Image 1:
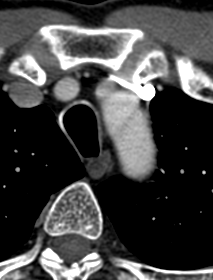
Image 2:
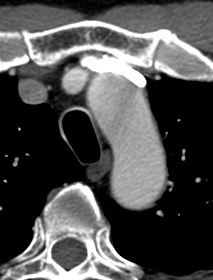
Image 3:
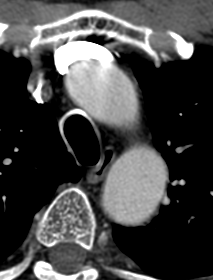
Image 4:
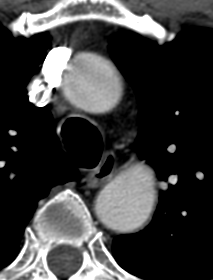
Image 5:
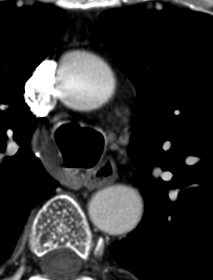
Consecutive axial CT angiogram images running from head to feet.
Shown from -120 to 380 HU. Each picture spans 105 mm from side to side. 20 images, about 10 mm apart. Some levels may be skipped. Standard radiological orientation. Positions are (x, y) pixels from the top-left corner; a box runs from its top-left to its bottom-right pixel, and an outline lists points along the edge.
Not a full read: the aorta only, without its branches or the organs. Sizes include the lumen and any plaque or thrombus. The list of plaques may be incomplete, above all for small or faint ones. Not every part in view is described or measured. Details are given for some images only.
Image 4. Ascending aorta (60, 52)-(119, 112): single lumen, without aneurysm or stenosis, short axis about 28 mm (oblique cut). Descending thoracic aorta (96, 165)-(155, 231): no aneurysm, dissection or stenosis, about 26 mm wide, cut at a slant.
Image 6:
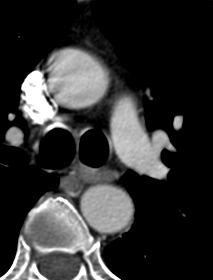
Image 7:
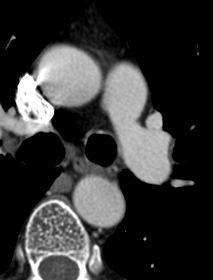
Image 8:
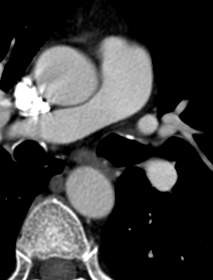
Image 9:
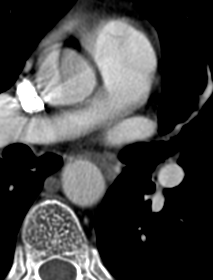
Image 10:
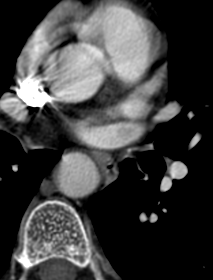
Image 10. Descending thoracic aorta (59, 153)-(97, 196): single lumen, without aneurysm or stenosis, measuring 22 by 19 mm.
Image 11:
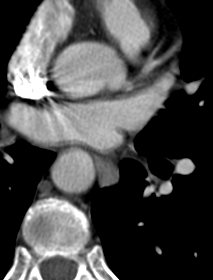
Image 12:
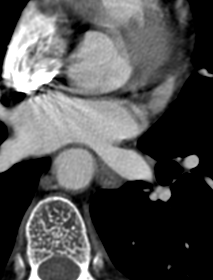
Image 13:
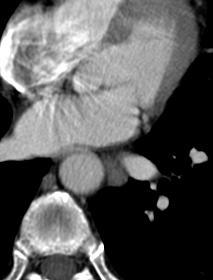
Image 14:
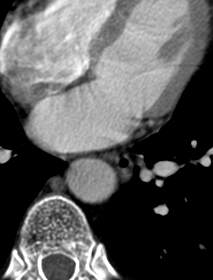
Image 11. Descending thoracic aorta (52, 149)-(93, 191): single lumen, without aneurysm or stenosis, measuring 22 by 20 mm.
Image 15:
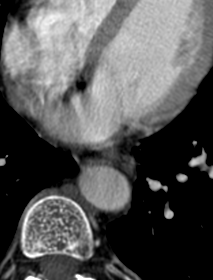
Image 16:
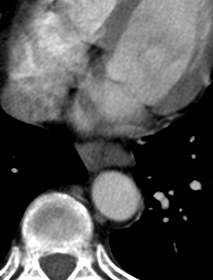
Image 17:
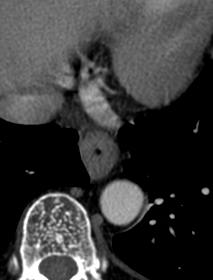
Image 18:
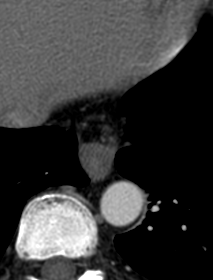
Image 16. Descending thoracic aorta (93, 172)-(138, 219): no aneurysm, dissection or stenosis, 25 x 21 mm.
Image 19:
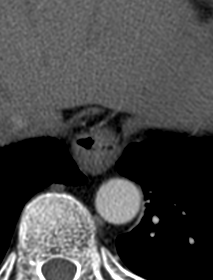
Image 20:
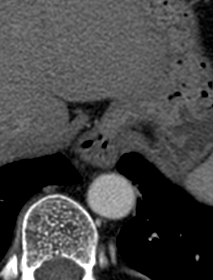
Image 20. Aorta (88, 175)-(133, 217): no aneurysm, dissection or stenosis, about 22 mm across.
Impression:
No aneurysm, dissection or stenosis on these images.